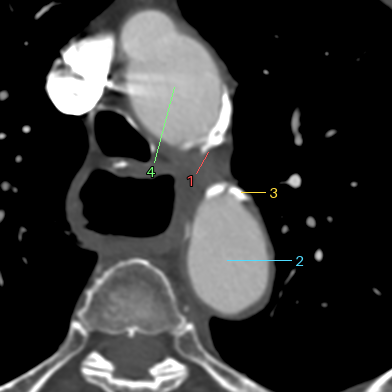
CT angiography of the chest, axial slice.
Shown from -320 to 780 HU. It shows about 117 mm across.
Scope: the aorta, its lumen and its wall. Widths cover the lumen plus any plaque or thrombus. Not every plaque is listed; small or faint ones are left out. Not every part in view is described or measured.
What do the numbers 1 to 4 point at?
1. Wall calcification in the ascending aorta.
2. Contrast-filled lumen of the descending thoracic aorta.
3. Wall calcification in the descending thoracic aorta.
4. Contrast-filled lumen of the ascending aorta.
No aneurysm, dissection or stenosis here. Atherosclerosis, with calcified plaque.